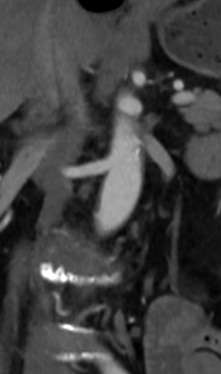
CT angiography of the abdomen, coronal view.
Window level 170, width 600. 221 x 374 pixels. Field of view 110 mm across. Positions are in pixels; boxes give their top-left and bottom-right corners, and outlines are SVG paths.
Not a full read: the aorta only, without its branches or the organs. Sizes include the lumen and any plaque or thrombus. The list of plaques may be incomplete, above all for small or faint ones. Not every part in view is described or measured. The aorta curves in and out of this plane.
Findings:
Abdominal aorta x1=99 y1=124 x2=145 y2=228: not aneurysmal, dissected or narrowed, greatest width here about 18 mm. Non-calcified plaque or thrombus: (x=142, y=157); (x=142, y=178).
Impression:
No aneurysm, dissection or stenosis here. Atherosclerosis, with non-calcified plaque or thrombus.